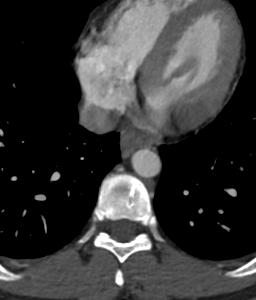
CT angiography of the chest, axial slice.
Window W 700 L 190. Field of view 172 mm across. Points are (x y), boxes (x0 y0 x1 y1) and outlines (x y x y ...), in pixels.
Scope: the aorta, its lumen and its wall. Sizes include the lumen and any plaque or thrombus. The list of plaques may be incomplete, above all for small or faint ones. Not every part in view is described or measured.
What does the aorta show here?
Descending thoracic aorta: (132 149 159 176)
- finding: unremarkable
- size: 20 x 18 mm
- patent lumen: near 270 HU